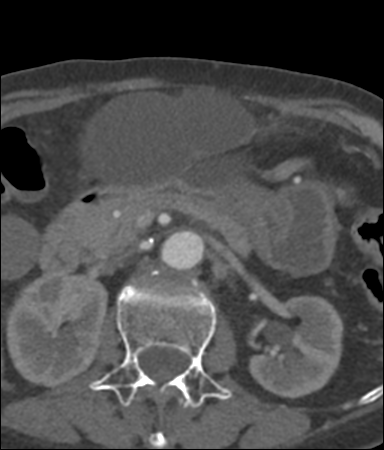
Transverse CT angiogram image through the abdomen.
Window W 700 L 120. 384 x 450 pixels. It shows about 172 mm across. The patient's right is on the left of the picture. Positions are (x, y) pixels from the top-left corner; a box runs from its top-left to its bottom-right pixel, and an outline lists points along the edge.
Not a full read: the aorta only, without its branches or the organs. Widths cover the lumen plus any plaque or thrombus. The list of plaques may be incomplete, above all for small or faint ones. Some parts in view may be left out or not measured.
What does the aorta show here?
Abdominal aorta (162, 231)-(201, 269): single lumen, without aneurysm or stenosis, about 18 mm across.